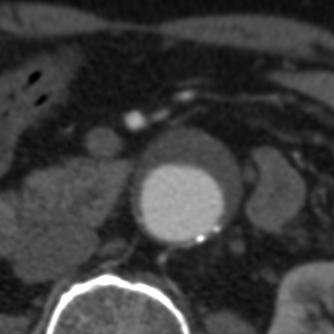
Transverse CT angiography image through the abdomen.
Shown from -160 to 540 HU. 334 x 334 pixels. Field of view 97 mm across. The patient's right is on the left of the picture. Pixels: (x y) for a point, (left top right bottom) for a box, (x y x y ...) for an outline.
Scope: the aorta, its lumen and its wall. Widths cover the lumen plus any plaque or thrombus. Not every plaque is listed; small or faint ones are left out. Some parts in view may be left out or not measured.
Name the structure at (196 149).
Non-calcified plaque or thrombus in the abdominal aorta.
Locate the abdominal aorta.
(134 131 241 241).
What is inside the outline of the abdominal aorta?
Contrast-filled lumen: (179 201), on the right posterior side. Non-calcified plaque or thrombus: outline (176 131 211 136 234 157 241 176 241 196 236 213 227 222 221 222 226 212 226 192 201 160 159 160 146 171 142 187 134 190 145 150 161 136), along the left anterior wall, about 40 HU. Wall calcification: (200 238), on the posterior side.
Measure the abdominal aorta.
Measuring 33 by 31 mm.
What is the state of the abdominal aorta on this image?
Aneurysmal.